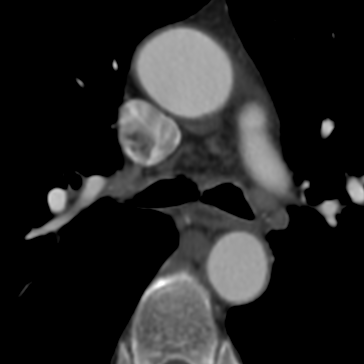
Transverse CT angiogram image through the chest.
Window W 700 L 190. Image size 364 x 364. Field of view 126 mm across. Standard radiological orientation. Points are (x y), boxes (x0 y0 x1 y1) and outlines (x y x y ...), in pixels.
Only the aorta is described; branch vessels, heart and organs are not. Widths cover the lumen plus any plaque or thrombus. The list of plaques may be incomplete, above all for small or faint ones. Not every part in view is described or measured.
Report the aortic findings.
Ascending aorta outline (169 30 202 33 224 53 230 65 230 88 224 100 199 116 171 112 140 81 138 57 142 49): not aneurysmal, dissected or narrowed, measuring 33 by 28 mm. Patent lumen: near 300 HU.
Descending thoracic aorta outline (232 233 253 237 261 245 265 259 263 282 259 290 245 300 226 298 214 286 208 271 208 260 214 247): not aneurysmal, dissected or narrowed, 24 x 20 mm. Patent lumen: near 280 HU.